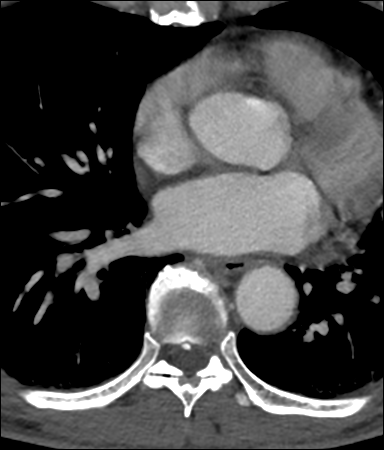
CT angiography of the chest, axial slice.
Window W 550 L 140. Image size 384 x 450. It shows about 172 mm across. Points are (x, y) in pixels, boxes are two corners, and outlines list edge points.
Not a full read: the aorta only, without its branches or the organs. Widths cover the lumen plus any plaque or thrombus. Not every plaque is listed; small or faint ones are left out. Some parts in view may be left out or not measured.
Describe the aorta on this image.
Descending aorta (236, 266)-(294, 330): no aneurysm, dissection or stenosis, diameter about 28 mm.